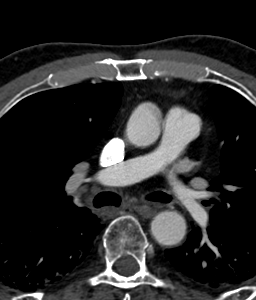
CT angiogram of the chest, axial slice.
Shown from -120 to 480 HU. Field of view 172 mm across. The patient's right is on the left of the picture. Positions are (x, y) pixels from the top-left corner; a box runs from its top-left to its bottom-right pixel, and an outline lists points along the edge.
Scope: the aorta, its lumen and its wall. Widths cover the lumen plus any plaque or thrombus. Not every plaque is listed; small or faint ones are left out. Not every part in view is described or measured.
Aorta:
Ascending aorta outline (144, 103) (150, 103) (157, 109) (159, 133) (150, 143) (137, 145) (128, 138) (127, 125) (135, 110): single lumen, without aneurysm or stenosis, about 22 mm wide, cut at a slant.
Descending aorta outline (164, 212) (174, 212) (183, 220) (184, 233) (175, 243) (164, 244) (160, 242) (152, 232) (152, 222) (159, 214): single lumen, without aneurysm or stenosis, 22 x 22 mm. Patent lumen: near 260 HU.
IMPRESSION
No aneurysm, dissection or stenosis here.